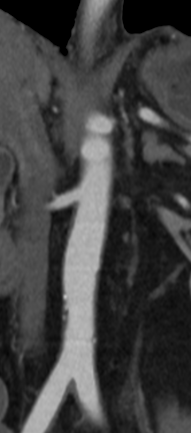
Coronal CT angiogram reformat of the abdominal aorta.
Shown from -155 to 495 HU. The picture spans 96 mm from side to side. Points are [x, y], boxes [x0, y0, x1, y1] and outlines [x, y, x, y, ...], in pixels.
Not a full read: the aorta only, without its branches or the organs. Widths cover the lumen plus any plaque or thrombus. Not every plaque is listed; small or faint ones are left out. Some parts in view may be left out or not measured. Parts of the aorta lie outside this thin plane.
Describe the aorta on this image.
Abdominal aorta outline [93, 113, 112, 121, 104, 135, 109, 145, 105, 252, 95, 278, 92, 369, 100, 394, 41, 394, 62, 354, 62, 263, 73, 203, 85, 172, 81, 154, 88, 134, 85, 126]: no aneurysm, dissection or stenosis, up to about 20 mm wide on this picture. Non-calcified plaque or thrombus: [64, 324]; [73, 389]; [103, 251].